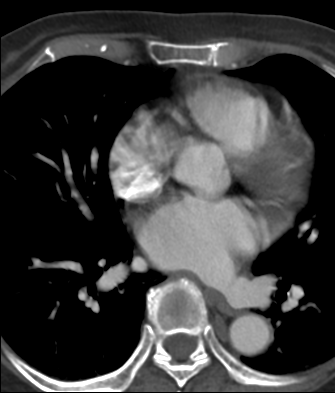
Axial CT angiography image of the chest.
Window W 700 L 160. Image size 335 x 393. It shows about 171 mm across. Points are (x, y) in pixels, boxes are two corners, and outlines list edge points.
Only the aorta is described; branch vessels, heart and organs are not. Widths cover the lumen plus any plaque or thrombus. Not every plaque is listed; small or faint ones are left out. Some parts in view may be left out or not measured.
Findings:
Descending aorta (231, 316)-(269, 353): not aneurysmal, dissected or narrowed, 20 x 19 mm.
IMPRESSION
No aneurysm, dissection or stenosis here.